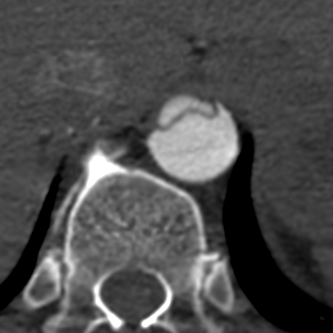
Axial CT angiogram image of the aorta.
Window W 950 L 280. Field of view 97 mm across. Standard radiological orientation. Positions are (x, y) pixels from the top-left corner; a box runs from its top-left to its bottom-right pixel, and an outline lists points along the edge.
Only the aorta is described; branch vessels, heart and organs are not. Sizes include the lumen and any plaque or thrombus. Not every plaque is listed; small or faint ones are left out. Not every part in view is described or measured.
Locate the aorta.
(149, 97)-(237, 181).
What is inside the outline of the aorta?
True lumen: (177, 107), on the anterior side, about 420 HU. False lumen: outline (220, 108) (231, 117) (237, 137) (237, 147) (226, 153) (232, 161) (221, 172) (204, 180) (179, 179) (153, 158) (149, 137) (156, 130) (167, 128) (162, 120) (174, 123) (181, 118) (214, 118), about 490 HU.
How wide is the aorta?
26 x 24 mm.
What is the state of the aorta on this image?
Dissected, with a true and a false lumen.